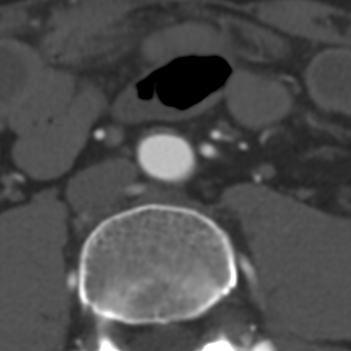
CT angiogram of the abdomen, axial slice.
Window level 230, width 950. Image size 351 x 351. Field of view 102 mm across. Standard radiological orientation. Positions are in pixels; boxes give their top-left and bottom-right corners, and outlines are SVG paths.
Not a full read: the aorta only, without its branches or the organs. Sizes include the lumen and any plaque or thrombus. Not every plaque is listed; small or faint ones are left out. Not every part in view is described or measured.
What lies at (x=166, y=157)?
Lumen of the abdominal aorta.
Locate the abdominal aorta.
Outline M156 133L177 136L191 147L193 164L184 178L163 181L139 164V143Z.
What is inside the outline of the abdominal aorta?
Lumen: about 460 HU.
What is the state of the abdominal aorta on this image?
Single lumen, without aneurysm or stenosis.
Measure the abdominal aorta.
Measuring 17 by 14 mm.